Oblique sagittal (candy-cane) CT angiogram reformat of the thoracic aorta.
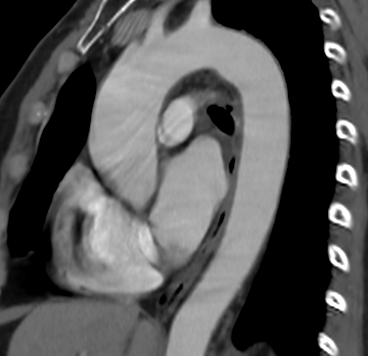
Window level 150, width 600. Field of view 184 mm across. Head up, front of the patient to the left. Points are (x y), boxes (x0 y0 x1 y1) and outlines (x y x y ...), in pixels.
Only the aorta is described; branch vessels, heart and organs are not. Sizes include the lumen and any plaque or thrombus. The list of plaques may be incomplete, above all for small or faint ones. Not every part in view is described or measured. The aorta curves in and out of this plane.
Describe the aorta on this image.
Aorta from the ascending part to the descending thoracic part: outline (205 20 259 43 277 66 287 102 286 156 269 226 202 355 167 355 175 318 226 232 243 146 242 94 214 67 193 69 163 96 152 144 89 140 100 88 128 46 150 33 174 33)
- finding: not aneurysmal, dissected or narrowed
- size: greatest width here about 32 mm